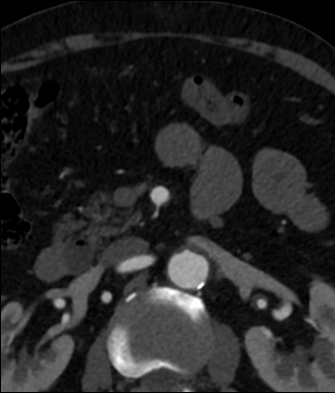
Transverse CT angiogram image through the abdomen.
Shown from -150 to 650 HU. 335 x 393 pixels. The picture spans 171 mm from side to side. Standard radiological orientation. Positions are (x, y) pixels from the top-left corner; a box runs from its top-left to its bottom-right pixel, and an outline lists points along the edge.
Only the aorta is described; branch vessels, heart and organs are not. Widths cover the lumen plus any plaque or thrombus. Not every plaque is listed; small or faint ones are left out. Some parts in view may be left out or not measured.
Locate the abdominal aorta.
(169, 245)-(209, 289).
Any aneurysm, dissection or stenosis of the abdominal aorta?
Single lumen, without aneurysm or stenosis.
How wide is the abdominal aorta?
About 22 mm across.
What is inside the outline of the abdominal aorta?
Patent lumen: (186, 268). Non-calcified wall material: outline (188, 245) (202, 249) (207, 256) (204, 257) (191, 251) (187, 248), along the left anterior wall. Calcified plaque: (200, 285), along the left posterior wall.